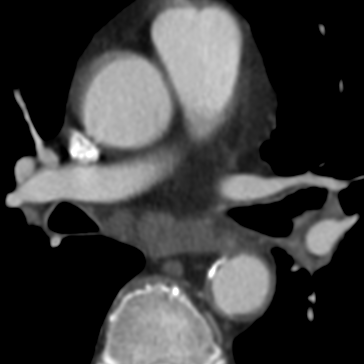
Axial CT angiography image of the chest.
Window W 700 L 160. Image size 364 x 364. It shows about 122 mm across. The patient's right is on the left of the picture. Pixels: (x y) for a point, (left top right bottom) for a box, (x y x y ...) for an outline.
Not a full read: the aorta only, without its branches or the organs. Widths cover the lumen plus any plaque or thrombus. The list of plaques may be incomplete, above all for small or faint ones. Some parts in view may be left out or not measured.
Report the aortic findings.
Ascending aorta (78 51 175 152): single lumen, without aneurysm or stenosis, diameter about 34 mm. Patent lumen: near 290 HU.
Descending thoracic aorta (206 250 273 319): not aneurysmal, dissected or narrowed, about 23 mm across.